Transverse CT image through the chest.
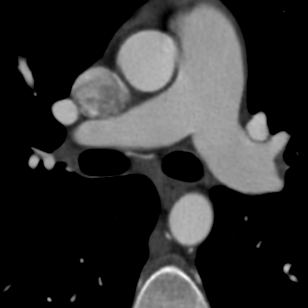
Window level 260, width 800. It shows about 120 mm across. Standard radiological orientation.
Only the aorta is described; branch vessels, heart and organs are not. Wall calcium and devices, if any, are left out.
In view: ascending aorta and descending thoracic aorta.
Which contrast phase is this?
Arterial phase. Attenuation in the aorta is near 400 HU.
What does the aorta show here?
Normal aorta.